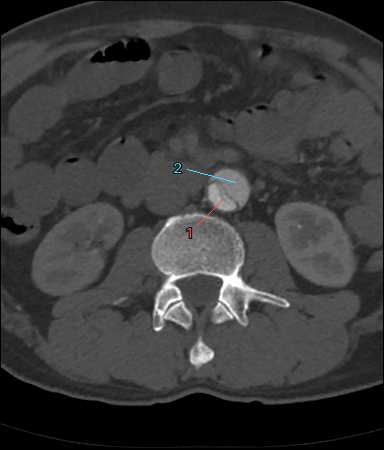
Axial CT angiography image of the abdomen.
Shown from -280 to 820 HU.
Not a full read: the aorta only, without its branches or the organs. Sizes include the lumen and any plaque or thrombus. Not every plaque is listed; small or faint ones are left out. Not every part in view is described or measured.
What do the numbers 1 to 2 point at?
1. True lumen of the abdominal aorta.
2. False lumen of the abdominal aorta.
Dissection of the abdominal aorta.